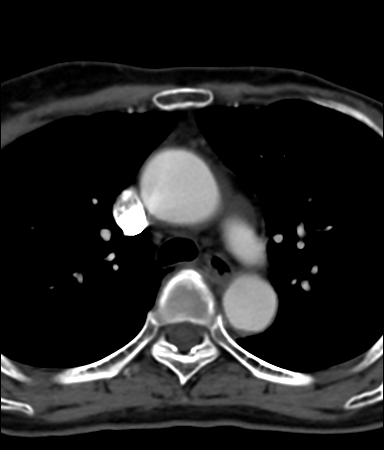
CT angiography of the chest, axial slice.
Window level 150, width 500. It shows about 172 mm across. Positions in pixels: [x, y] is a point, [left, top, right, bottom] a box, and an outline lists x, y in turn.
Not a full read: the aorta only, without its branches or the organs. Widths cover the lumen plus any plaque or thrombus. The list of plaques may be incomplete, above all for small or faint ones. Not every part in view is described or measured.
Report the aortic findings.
[{"segment": "ascending aorta", "location": "[141, 150, 218, 222]", "finding": "no aneurysm, dissection or stenosis", "size": "about 32 mm wide, cut at a slant"},
{"segment": "descending aorta", "location": "[224, 276, 275, 330]", "finding": "single lumen, without aneurysm or stenosis", "size": "about 24 mm across"}]